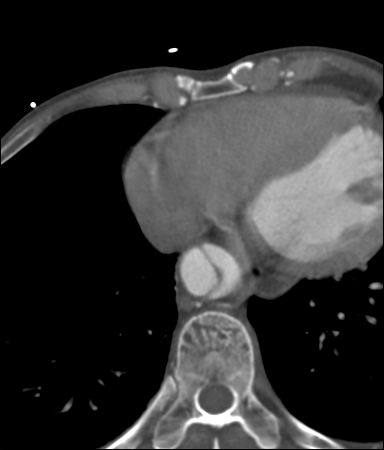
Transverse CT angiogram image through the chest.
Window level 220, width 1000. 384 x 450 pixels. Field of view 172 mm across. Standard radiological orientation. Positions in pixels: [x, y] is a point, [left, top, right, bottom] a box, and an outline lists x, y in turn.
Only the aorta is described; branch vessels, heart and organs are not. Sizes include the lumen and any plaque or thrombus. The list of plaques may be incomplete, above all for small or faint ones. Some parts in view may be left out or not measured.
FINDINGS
Descending thoracic aorta [180, 246, 240, 297]: dissection, measuring 28 by 23 mm. True lumen: outline [196, 248, 200, 248, 200, 251, 212, 261, 217, 278, 216, 283, 205, 294, 191, 293, 186, 288, 180, 272, 183, 255], along the right wall. False lumen: outline [203, 246, 218, 246, 230, 252, 239, 264, 239, 282, 222, 296, 209, 297, 213, 287, 221, 282, 222, 273, 201, 251], along the left wall, about 450 HU.
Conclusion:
Dissection of the descending thoracic aorta.